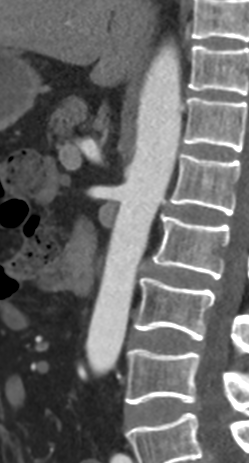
CT angiogram of the abdomen, sagittal view.
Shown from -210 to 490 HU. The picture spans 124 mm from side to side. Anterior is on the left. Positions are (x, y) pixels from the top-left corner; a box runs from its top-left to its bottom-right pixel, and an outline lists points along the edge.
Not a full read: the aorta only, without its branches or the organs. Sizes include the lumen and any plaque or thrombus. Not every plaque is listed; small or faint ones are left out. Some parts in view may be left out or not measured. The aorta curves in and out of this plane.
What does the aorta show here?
Aorta from the diaphragm to the abdominal part: outline (165, 47) (174, 51) (178, 67) (181, 105) (178, 110) (178, 144) (163, 199) (150, 221) (134, 273) (119, 351) (111, 367) (96, 370) (88, 356) (89, 330) (120, 209) (119, 191) (127, 181) (127, 170) (136, 153) (140, 97) (155, 58)
- finding: no aneurysm, dissection or stenosis
- size: up to about 20 mm wide on this picture